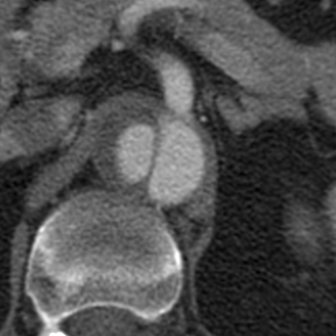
CT angiogram of the aorta, axial slice.
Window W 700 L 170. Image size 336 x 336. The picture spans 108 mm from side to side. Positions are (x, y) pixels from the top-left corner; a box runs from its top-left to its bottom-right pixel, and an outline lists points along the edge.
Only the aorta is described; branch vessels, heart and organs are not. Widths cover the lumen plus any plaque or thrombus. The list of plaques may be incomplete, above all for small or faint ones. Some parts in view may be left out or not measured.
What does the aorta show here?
Aorta: outline (133, 101) (183, 103) (190, 110) (202, 145) (204, 172) (198, 185) (175, 204) (152, 206) (129, 198) (112, 189) (95, 168) (93, 145) (99, 131) (119, 107)
- finding: dissected, with a true and a false lumen
- size: diameter about 35 mm
- true lumen: outline (163, 119) (168, 122) (180, 119) (196, 133) (202, 145) (204, 172) (198, 185) (179, 202) (160, 202) (149, 195) (149, 178) (160, 145), along the left wall, about 260 HU
- false lumen: outline (137, 124) (152, 128) (155, 149) (148, 172) (137, 181) (127, 181) (119, 165) (118, 141) (127, 128), on the right side, near 250 HU
- non-calcified plaque or thrombus: outline (133, 101) (150, 101) (174, 111) (159, 118) (158, 132) (144, 123) (127, 127) (115, 149) (119, 170) (127, 182) (148, 178) (152, 204) (144, 204) (138, 198) (129, 198) (112, 189) (99, 176) (93, 162) (93, 145) (106, 120) (119, 107), on the right side, near 30 HU